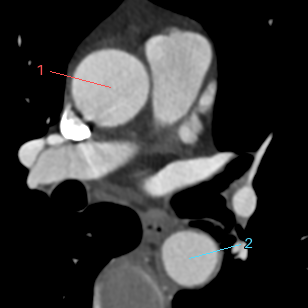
CT angiography of the chest, axial slice.
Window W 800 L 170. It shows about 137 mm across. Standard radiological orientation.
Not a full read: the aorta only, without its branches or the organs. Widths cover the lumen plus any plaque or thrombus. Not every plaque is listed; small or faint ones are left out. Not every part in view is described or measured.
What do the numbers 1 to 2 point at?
1. Contrast-filled lumen of the ascending aorta.
2. Contrast-filled lumen of the descending thoracic aorta.
No aneurysm, dissection or stenosis here.